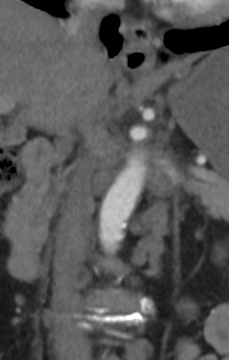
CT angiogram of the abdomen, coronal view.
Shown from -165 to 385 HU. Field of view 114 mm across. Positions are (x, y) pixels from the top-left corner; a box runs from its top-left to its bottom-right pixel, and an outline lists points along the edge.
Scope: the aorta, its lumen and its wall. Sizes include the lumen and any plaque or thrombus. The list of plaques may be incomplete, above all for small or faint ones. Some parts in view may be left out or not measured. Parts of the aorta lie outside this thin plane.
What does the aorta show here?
Abdominal aorta outline (132, 159) (137, 159) (141, 167) (140, 184) (137, 191) (139, 200) (135, 204) (135, 210) (126, 229) (118, 237) (122, 243) (121, 247) (108, 247) (102, 239) (101, 214) (104, 201) (119, 177) (129, 168): no aneurysm, dissection or stenosis, greatest width here about 15 mm. Non-calcified wall material: (118, 243).